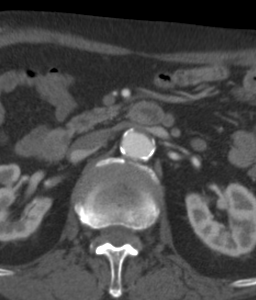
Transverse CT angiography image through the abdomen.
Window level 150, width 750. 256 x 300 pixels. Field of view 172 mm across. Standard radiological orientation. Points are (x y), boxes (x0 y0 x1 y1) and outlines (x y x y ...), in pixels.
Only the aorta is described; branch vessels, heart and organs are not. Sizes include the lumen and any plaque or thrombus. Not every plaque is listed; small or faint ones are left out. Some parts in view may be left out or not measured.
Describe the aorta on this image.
[{"segment": "abdominal aorta", "location": "(120 128 155 160)", "finding": "not aneurysmal, dissected or narrowed", "size": "about 23 mm across", "lumen": "outline (132 131 143 133 151 143 147 151 144 150 138 154 136 160 123 156 127 151 121 144 123 137 127 136 129 132), near 310 HU", "calcified plaque": "(122 150), on the right side; (126 133), along the right anterior wall; (151 152), on the left posterior side"}]